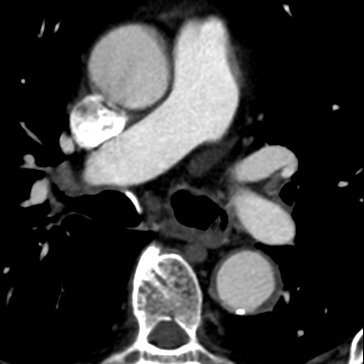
CT angiography of the chest, axial slice.
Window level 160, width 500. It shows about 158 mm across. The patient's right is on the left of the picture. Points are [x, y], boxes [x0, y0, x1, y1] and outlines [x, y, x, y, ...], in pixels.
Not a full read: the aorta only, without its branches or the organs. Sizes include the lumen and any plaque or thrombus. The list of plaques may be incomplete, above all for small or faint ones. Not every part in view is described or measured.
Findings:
Ascending aorta [91, 26, 167, 106]: not aneurysmal, dissected or narrowed, diameter about 34 mm.
Descending aorta [211, 253, 283, 315]: no aneurysm, dissection or stenosis, about 30 mm across. Patent lumen: outline [240, 253, 258, 254, 267, 263, 272, 277, 272, 290, 250, 310, 234, 310, 222, 299, 217, 288, 217, 276, 222, 265, 230, 257], near 250 HU. Non-calcified plaque or thrombus: [214, 290], on the right side; [272, 299], on the left side. Wall calcification: [240, 311], on the right posterior side.
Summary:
No aneurysm, dissection or stenosis here. Atherosclerosis, with calcified plaque and non-calcified plaque or thrombus.